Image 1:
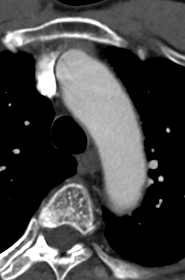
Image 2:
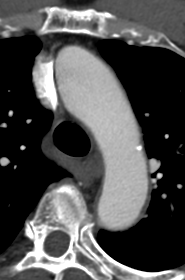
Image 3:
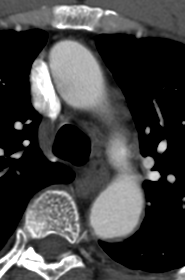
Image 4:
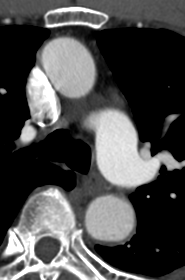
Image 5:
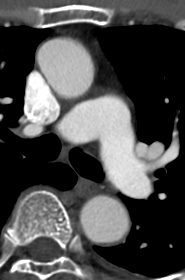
CT angiogram of the aorta, axial stack going downward.
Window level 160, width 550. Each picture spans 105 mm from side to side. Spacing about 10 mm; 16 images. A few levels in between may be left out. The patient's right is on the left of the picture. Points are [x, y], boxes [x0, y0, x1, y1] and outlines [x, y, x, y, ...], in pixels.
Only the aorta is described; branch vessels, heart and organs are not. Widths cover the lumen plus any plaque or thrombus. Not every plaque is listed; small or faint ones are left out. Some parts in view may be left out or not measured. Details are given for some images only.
Image 4. Ascending aorta outline [62, 37, 72, 38, 79, 42, 87, 50, 93, 61, 94, 79, 91, 88, 85, 94, 79, 96, 65, 95, 45, 75, 42, 62, 43, 49, 49, 42]: no aneurysm, dissection or stenosis, about 28 mm wide, cut at a slant. Descending aorta outline [105, 196, 122, 199, 132, 209, 132, 228, 125, 237, 118, 240, 100, 240, 94, 237, 86, 227, 86, 213, 89, 205, 96, 198]: not aneurysmal, dissected or narrowed, 28 x 26 mm.
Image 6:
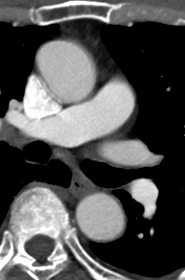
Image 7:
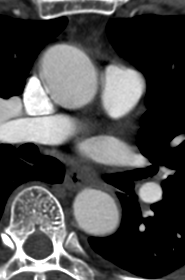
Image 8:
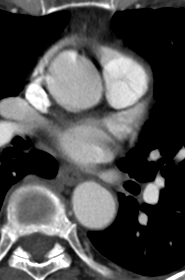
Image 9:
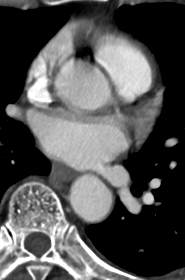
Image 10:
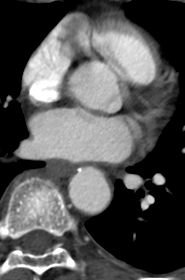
Image 9. Descending aorta outline [84, 174, 94, 174, 103, 180, 111, 191, 109, 208, 97, 221, 84, 219, 74, 210, 70, 203, 71, 187]: no aneurysm, dissection or stenosis, 27 x 24 mm.
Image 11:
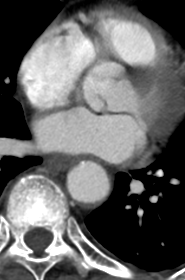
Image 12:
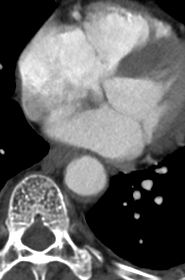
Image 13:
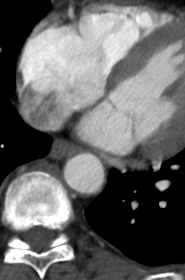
Image 13. Descending aorta outline [84, 153, 94, 155, 100, 161, 102, 167, 101, 184, 92, 192, 77, 191, 64, 178, 64, 169, 67, 162]: single lumen, without aneurysm or stenosis, 23 x 22 mm.
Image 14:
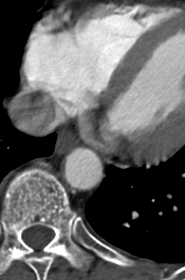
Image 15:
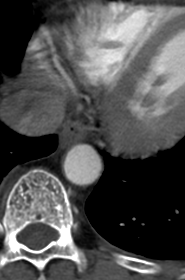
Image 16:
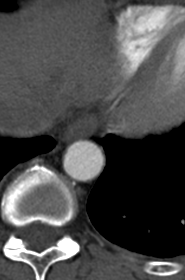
Image 16. Aorta outline [79, 141, 90, 142, 102, 155, 100, 170, 87, 179, 74, 178, 64, 167, 64, 158, 68, 148]: not aneurysmal, dissected or narrowed, diameter about 22 mm.
IMPRESSION
No dissection or stenosis on these images. Atherosclerosis, with calcified plaque and non-calcified plaque or thrombus.